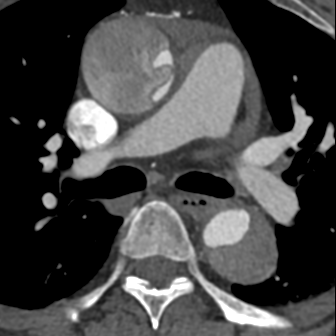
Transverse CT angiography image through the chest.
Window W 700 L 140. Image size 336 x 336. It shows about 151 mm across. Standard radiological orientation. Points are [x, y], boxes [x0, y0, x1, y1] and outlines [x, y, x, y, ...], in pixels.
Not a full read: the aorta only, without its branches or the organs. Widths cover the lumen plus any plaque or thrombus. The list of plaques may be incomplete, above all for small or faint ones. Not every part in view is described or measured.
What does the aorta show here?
Ascending aorta: [82, 17, 171, 111]
- finding: dissected, with a true and a false lumen
- size: about 42 mm across
- true lumen: [102, 89], on the right posterior side; [163, 58], along the left wall
- false lumen: outline [117, 17, 141, 18, 165, 38, 151, 60, 146, 47, 133, 51, 150, 78, 139, 101, 130, 100, 133, 107, 116, 101, 125, 96, 116, 84, 131, 71, 104, 71, 94, 56, 97, 77, 88, 67, 82, 71, 87, 38], on the anterior side, about 100 HU
Descending aorta: [204, 207, 277, 281]
- finding: dissection, with two lumens
- size: about 34 mm across
- true lumen: outline [226, 210, 244, 210, 249, 215, 246, 231, 237, 242, 207, 245, 204, 239, 205, 228, 215, 215], along the right anterior wall
- false lumen: [252, 257], along the left posterior wall, near 80 HU
The ascending aorta is involved: Stanford type A.